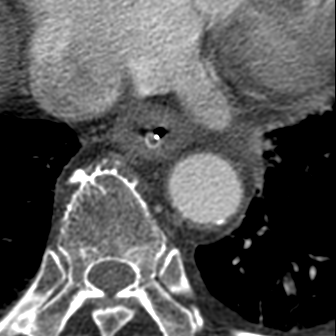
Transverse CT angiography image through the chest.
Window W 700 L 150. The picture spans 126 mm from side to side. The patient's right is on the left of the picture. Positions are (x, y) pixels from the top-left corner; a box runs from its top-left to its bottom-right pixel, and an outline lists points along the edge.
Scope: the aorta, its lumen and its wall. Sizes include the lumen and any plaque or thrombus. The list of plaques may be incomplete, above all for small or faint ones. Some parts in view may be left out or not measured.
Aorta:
Descending aorta (165, 149)-(244, 228): single lumen, without aneurysm or stenosis, measuring 30 by 30 mm. Contrast-filled lumen: outline (209, 153) (230, 165) (242, 190) (235, 212) (219, 224) (210, 221) (199, 223) (188, 218) (185, 212) (177, 208) (168, 188) (168, 180) (179, 162) (194, 154).
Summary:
No aneurysm, dissection or stenosis here.